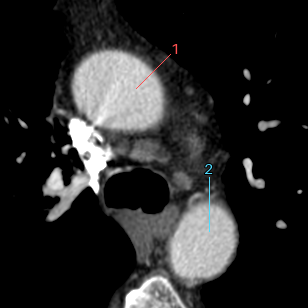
CT angiogram of the chest, axial slice.
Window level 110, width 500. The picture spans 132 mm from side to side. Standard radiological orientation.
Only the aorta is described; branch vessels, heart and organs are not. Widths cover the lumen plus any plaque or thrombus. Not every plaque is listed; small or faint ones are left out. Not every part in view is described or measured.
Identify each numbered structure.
1. Patent lumen of the ascending aorta.
2. Patent lumen of the descending thoracic aorta.
Borderline calibre of the ascending aorta.